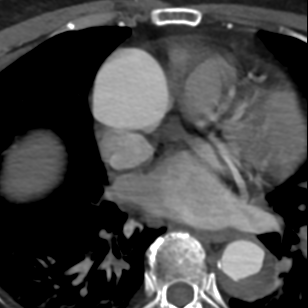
Axial CT angiography image of the chest.
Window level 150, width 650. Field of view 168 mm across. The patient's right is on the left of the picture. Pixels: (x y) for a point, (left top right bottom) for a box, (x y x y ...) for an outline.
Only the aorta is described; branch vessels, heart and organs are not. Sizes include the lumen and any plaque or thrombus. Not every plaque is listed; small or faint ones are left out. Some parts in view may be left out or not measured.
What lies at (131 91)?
Patent lumen of the proximal ascending aorta.
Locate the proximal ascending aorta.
Outline (125 50 145 52 155 61 165 80 166 108 152 124 141 127 115 127 99 120 94 115 94 91 98 74 107 63).
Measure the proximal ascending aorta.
About 42 mm across.
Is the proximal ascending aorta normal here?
Mild dilatation; no dissection or stenosis.
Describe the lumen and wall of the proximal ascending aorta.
Patent lumen: about 260 HU.
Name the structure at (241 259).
Patent lumen of the descending thoracic aorta.
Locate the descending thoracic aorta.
Outline (239 240 254 241 260 244 274 259 273 281 270 287 259 297 240 298 232 295 218 281 213 269 212 261 217 251 223 245).
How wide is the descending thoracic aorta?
35 x 31 mm.
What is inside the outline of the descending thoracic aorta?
Patent lumen: (241 259), on the anterior side, taking 45% of the vessel's area. Wall thickening: outline (223 245 226 248 221 259 217 261 215 255), on the right anterior side; outline (264 249 273 257 275 262 274 277 270 287 261 296 255 298 240 298 229 293 218 281 215 271 220 268 235 281 253 275 260 269 263 262), on the left posterior side.
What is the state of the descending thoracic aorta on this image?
Non-enhancing thickening of the wall.